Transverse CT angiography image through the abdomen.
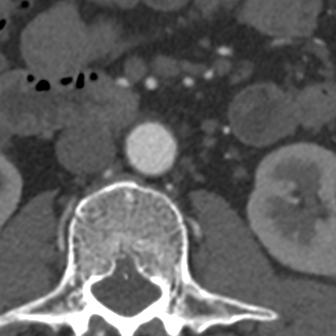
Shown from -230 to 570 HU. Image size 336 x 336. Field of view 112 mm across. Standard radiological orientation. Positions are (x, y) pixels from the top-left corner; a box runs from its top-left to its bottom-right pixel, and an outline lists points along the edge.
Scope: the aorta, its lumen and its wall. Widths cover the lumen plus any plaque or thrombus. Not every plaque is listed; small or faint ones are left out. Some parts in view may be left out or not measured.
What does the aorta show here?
Abdominal aorta: (130, 124)-(173, 172)
- finding: no aneurysm, dissection or stenosis
- size: about 15 mm across